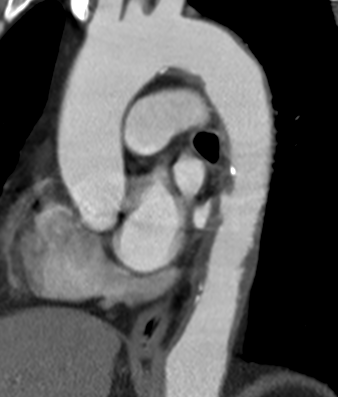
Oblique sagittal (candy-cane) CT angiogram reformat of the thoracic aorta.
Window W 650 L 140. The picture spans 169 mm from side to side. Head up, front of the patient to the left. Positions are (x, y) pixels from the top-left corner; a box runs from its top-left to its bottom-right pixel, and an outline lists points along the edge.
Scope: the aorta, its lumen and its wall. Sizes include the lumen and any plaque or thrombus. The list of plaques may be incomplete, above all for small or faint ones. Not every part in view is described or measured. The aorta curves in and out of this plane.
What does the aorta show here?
Aorta from the ascending part to the diaphragm: outline (172, 5) (218, 25) (245, 50) (260, 72) (273, 128) (254, 270) (216, 396) (162, 396) (159, 379) (191, 307) (209, 233) (222, 224) (215, 222) (216, 211) (231, 170) (227, 126) (205, 83) (171, 67) (156, 72) (127, 101) (119, 127) (119, 207) (66, 207) (59, 190) (59, 111) (90, 16)
- finding: wider than usual in the arch
- size: greatest width here about 38 mm
- non-calcified wall material: outline (214, 225) (219, 226) (218, 232) (212, 246) (206, 276) (198, 286) (200, 293) (194, 297) (195, 309) (175, 347) (171, 347) (170, 344) (181, 329) (191, 307) (191, 299) (196, 288) (193, 283) (196, 278) (197, 265); outline (228, 174) (234, 176) (234, 181) (230, 193) (225, 194) (221, 192) (222, 181); outline (253, 244) (256, 245) (253, 252) (254, 270) (247, 288) (242, 292) (242, 279) (253, 251)
- wall calcification: (233, 171)